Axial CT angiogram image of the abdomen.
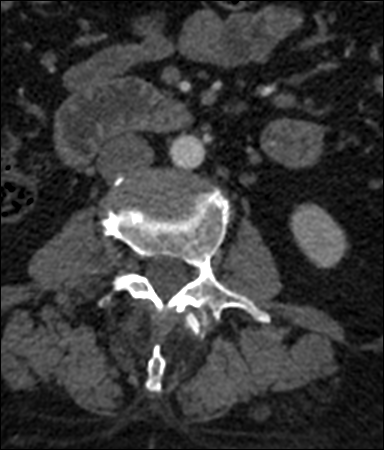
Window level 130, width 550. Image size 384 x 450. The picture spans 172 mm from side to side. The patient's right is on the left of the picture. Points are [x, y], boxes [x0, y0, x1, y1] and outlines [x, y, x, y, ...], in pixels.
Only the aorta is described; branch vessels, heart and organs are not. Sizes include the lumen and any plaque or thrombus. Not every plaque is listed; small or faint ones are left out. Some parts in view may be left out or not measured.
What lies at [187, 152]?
Patent lumen of the abdominal aorta.
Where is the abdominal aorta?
[173, 138, 201, 165].
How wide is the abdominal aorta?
Diameter about 13 mm.
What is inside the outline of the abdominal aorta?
Patent lumen: about 190 HU.
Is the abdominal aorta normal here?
Not aneurysmal, dissected or narrowed.